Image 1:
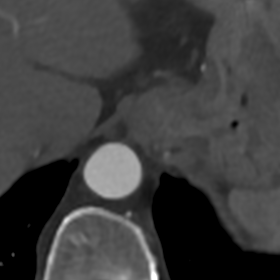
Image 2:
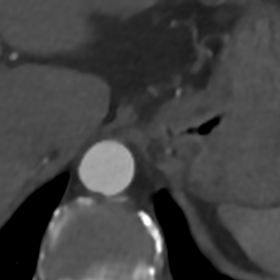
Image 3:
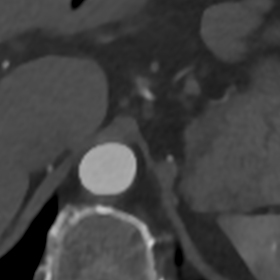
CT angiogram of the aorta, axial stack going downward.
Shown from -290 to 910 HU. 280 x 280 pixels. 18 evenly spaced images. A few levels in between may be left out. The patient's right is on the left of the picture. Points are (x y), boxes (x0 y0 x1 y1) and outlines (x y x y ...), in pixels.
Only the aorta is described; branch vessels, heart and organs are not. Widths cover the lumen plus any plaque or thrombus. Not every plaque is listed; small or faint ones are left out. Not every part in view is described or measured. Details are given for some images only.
Image 3. Aorta (81 145 135 191): not aneurysmal, dissected or narrowed.
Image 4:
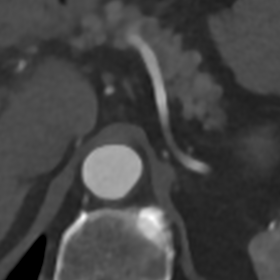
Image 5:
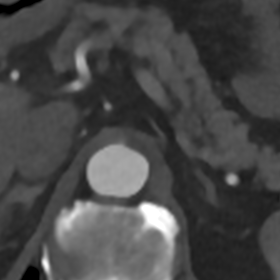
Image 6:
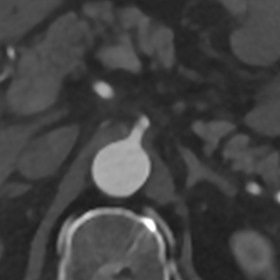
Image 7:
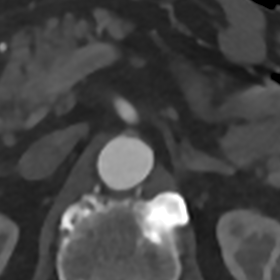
Image 5. Aorta (89 145 148 194): not aneurysmal, dissected or narrowed.
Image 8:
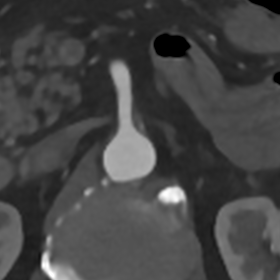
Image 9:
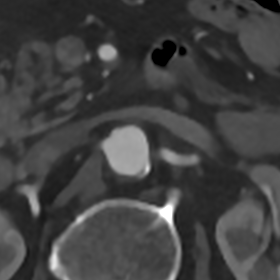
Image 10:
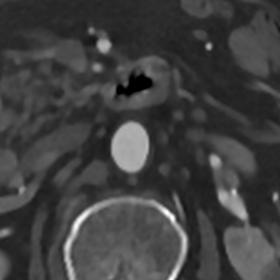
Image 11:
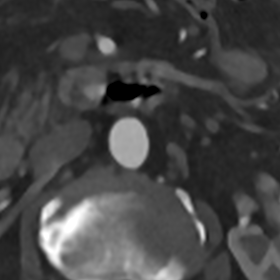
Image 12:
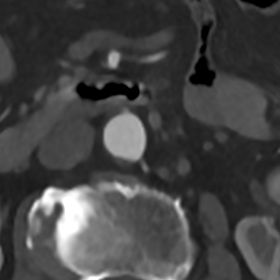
Image 10. Abdominal aorta (111 123 148 169): single lumen, without aneurysm or stenosis.
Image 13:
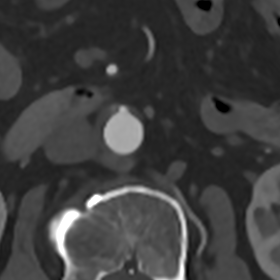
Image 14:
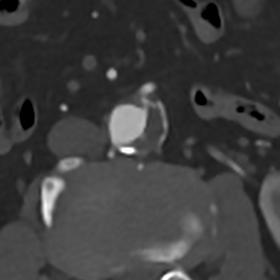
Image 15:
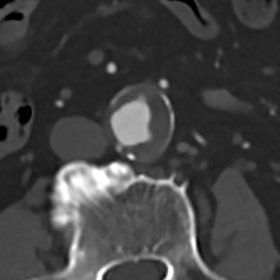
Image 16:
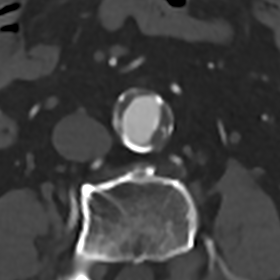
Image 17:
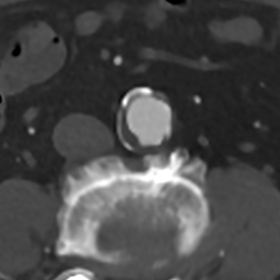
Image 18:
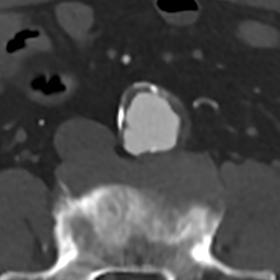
Image 15. Abdominal aorta (109 88 173 161): stenosis. Lumen: (130 124), on the right side, 35% of the cross-section. Non-calcified wall material: (158 136), on the left posterior side. Calcified plaque: (130 156), along the posterior wall.
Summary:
Stenosis of the abdominal aorta, seen from images 14 to 15. Wall thickening (plaque or thrombus) of the abdominal aorta, seen on image 16. Calcified plaque and non-calcified plaque or thrombus.